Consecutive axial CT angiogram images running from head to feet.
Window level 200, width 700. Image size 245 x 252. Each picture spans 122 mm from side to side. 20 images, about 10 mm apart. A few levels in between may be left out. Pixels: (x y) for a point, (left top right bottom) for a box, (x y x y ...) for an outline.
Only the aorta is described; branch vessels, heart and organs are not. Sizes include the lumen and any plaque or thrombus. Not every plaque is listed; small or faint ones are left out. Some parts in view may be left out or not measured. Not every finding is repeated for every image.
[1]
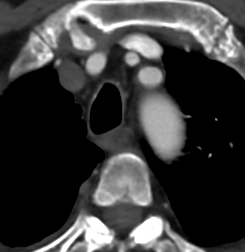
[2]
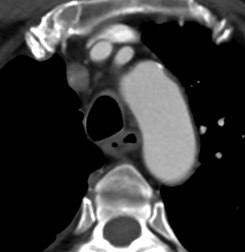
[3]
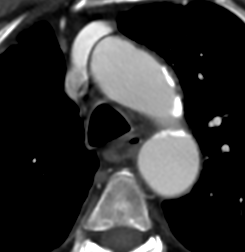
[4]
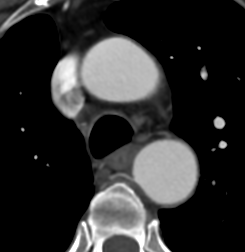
Image 4. Ascending aorta (80 37 158 101): no aneurysm, dissection or stenosis, short axis about 32 mm (oblique cut). Descending thoracic aorta (132 140 197 204): wider than usual, measuring 34 by 32 mm.
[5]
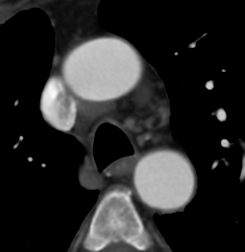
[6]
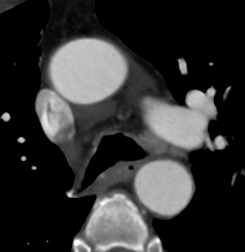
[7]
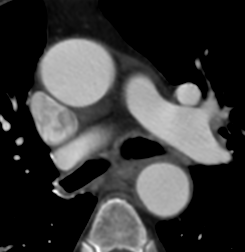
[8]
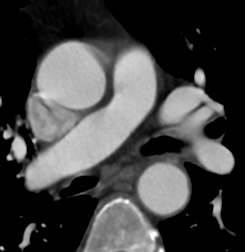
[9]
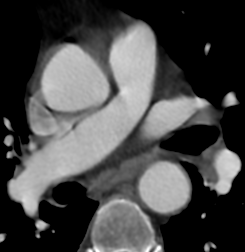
Image 5. Ascending aorta (62 38 140 100): not aneurysmal, dissected or narrowed, about 31 mm wide, cut at a slant. Descending thoracic aorta (133 151 193 209): no aneurysm, dissection or stenosis, about 30 mm across.
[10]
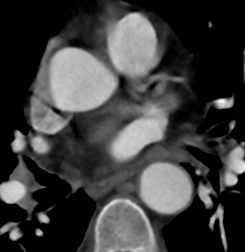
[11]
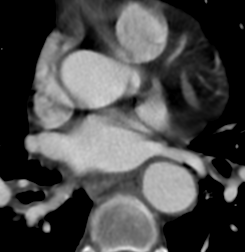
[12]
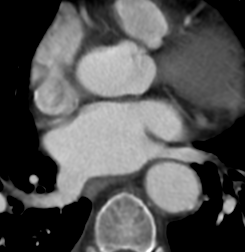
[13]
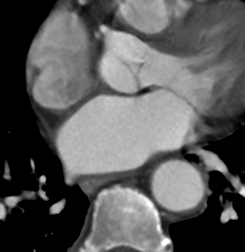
Image 10. Ascending aorta (47 47 116 111): single lumen, without aneurysm or stenosis, diameter about 34 mm. Descending thoracic aorta (139 162 191 213): not aneurysmal, dissected or narrowed, diameter about 26 mm.
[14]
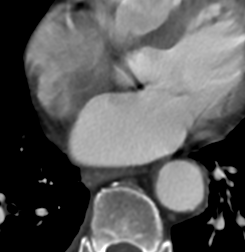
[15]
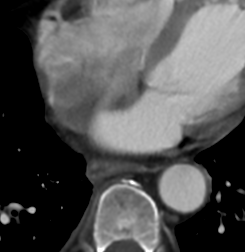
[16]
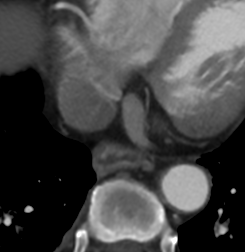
Image 15. Descending thoracic aorta (159 164 205 212): no aneurysm, dissection or stenosis, diameter about 24 mm.
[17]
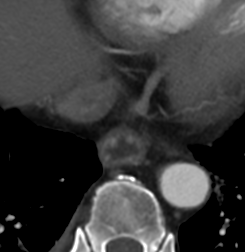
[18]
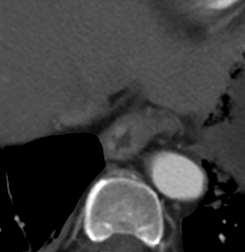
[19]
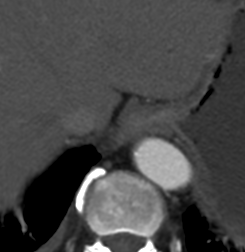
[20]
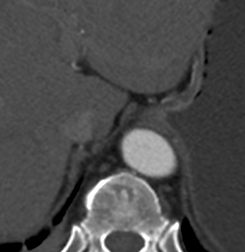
Image 20. Aorta (123 129 174 175): no aneurysm, dissection or stenosis, about 21 mm wide, cut at a slant.
IMPRESSION
Mild dilatation of the descending thoracic aorta, seen on image 4. Borderline calibre of the ascending aorta, seen on image 7. No dissection or stenosis on these images. Atherosclerosis, with calcified plaque and non-calcified plaque or thrombus.